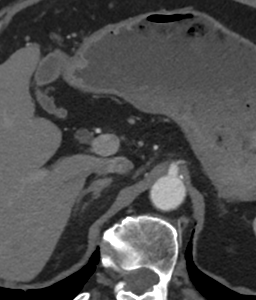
CT angiogram of the aorta, axial slice.
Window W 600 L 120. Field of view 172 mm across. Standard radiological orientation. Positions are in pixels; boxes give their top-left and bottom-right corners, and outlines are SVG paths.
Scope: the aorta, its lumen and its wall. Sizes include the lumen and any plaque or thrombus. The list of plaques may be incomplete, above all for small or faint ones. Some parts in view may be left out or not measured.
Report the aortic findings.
[{"segment": "aorta", "location": "outline M168 172H178L183 175L185 195L175 208L163 210L154 205L150 197V191L155 181Z", "finding": "single lumen, without aneurysm or stenosis", "size": "28 x 23 mm"}]